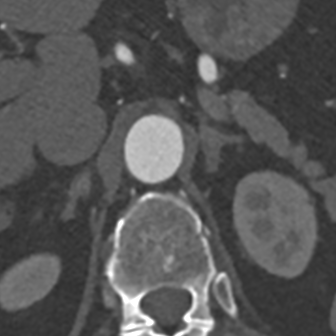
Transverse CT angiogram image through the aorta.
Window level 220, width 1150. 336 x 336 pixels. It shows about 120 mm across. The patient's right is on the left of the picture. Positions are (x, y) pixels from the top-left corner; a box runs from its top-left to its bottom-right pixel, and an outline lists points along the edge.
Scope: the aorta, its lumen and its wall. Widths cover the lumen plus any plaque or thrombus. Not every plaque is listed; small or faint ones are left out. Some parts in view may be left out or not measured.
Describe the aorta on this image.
Aorta: (126, 116)-(181, 181)
- finding: single lumen, without aneurysm or stenosis
- size: 24 x 20 mm